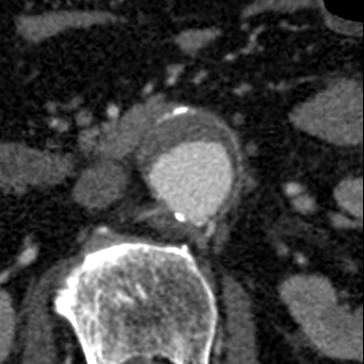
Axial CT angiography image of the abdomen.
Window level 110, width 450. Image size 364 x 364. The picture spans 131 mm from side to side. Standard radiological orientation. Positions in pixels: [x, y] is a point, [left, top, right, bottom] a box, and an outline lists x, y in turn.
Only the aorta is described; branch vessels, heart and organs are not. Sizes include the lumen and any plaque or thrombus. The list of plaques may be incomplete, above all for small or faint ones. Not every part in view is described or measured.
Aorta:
Abdominal aorta outline [176, 105, 196, 106, 214, 118, 227, 131, 238, 161, 238, 183, 232, 197, 204, 223, 181, 221, 157, 197, 140, 167, 140, 144, 146, 131]: aneurysmal dilatation, short axis about 34 mm (oblique cut). Patent lumen: [195, 176], on the posterior side, near 200 HU. Non-calcified wall material: [172, 132], along the anterior wall. Wall calcification: [179, 217], on the posterior side; [181, 110], along the anterior wall.
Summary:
Aneurysm of the abdominal aorta. Calcified plaque and non-calcified plaque or thrombus.